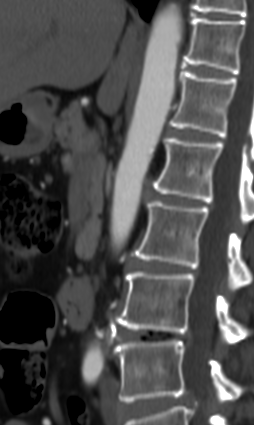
Sagittal CT angiography reformat of the abdominal aorta.
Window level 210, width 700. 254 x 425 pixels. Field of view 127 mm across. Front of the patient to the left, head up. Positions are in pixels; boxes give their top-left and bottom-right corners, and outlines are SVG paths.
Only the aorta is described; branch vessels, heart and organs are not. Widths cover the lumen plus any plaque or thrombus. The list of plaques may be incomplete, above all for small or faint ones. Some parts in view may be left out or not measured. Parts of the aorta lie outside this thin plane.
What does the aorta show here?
Aorta from the descending thoracic part to the abdominal part outline M165 0H179L180 2V5L176 7L180 19V40L177 45L173 96L144 174L132 225L125 240L121 245H116L111 232L115 175L125 148L136 104L146 47L154 22L158 15L168 7L161 5V2Z: not aneurysmal, dissected or narrowed, greatest width here about 17 mm. Non-calcified plaque or thrombus: (x=168, y=3).